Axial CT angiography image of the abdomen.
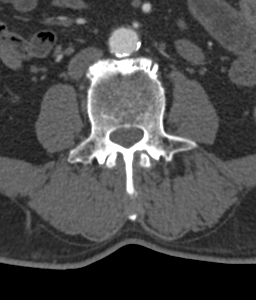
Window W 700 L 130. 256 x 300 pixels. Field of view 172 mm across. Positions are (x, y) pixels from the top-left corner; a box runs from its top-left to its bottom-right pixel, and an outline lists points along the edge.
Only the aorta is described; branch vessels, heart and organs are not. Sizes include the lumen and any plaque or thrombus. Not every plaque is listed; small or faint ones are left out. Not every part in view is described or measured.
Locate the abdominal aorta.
(107, 25)-(140, 57).
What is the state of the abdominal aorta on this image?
Not aneurysmal, dissected or narrowed.
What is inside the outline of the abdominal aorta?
Contrast-filled lumen: outline (120, 28) (130, 29) (135, 32) (137, 36) (133, 50) (130, 53) (128, 51) (122, 51) (120, 53) (118, 51) (114, 53) (111, 52) (109, 39) (113, 32). Wall calcification: (119, 55), on the posterior side; (138, 44), on the left side.
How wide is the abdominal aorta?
Diameter about 23 mm.